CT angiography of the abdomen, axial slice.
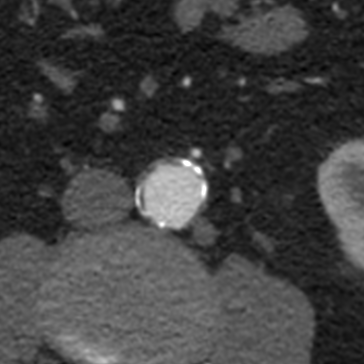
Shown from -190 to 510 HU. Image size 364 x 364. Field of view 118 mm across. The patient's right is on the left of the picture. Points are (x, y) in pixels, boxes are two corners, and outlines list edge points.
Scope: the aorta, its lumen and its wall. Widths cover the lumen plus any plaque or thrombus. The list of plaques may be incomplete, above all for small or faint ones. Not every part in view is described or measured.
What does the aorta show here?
[{"segment": "abdominal aorta", "location": "(136, 155)-(207, 227)", "finding": "not aneurysmal, dissected or narrowed", "size": "about 24 mm across", "patent lumen": "(172, 190)", "non-calcified wall material": "outline (171, 156) (177, 159) (175, 165) (158, 165) (154, 171) (148, 170) (153, 161), on the anterior side", "wall calcification": "(187, 163), on the left anterior side"}]